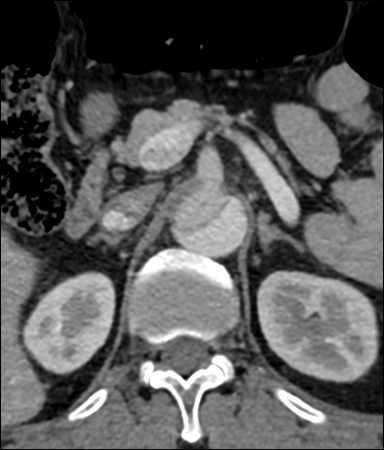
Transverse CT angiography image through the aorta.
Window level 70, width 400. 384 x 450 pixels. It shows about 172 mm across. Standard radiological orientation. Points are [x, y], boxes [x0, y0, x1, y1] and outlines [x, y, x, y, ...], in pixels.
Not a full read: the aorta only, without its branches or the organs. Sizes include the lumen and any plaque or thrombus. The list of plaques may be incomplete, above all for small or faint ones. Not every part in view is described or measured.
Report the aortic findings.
Aorta [174, 176, 246, 255]: dissected, with a true and a false lumen, measuring 33 by 32 mm. True lumen: outline [204, 176, 211, 176, 214, 182, 218, 181, 217, 193, 227, 197, 221, 204, 226, 210, 223, 213, 217, 213, 215, 210, 214, 215, 207, 221, 199, 222, 196, 227, 177, 227, 176, 213, 194, 192, 203, 187], on the right anterior side, about 130 HU. False lumen: outline [231, 198, 240, 201, 246, 217, 246, 230, 239, 245, 221, 255, 208, 255, 186, 248, 177, 239, 174, 229, 182, 233, 192, 233, 194, 228, 204, 228, 213, 216, 222, 215, 228, 210], along the left posterior wall, near 160 HU.